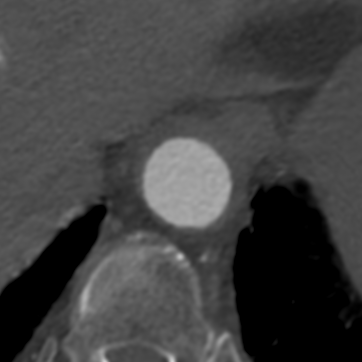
Axial CT angiography image of the aorta.
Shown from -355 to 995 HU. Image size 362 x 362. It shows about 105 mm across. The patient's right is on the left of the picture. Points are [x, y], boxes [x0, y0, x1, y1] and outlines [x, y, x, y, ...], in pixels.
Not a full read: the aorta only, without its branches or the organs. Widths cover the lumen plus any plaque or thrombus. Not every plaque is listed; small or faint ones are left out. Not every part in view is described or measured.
Findings:
Aorta outline [177, 118, 207, 120, 225, 127, 240, 142, 247, 160, 237, 209, 223, 223, 204, 230, 168, 223, 142, 197, 135, 179, 135, 160, 142, 141, 158, 125]: mild dilatation, about 33 mm across. Lumen: outline [178, 138, 207, 143, 226, 162, 231, 176, 231, 192, 224, 210, 205, 227, 168, 223, 144, 197, 142, 173, 146, 160, 165, 141], about 490 HU. Non-calcified wall material: [221, 141], along the left anterior wall.
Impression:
Mild dilatation of the aorta. Atherosclerosis, with non-calcified plaque or thrombus.